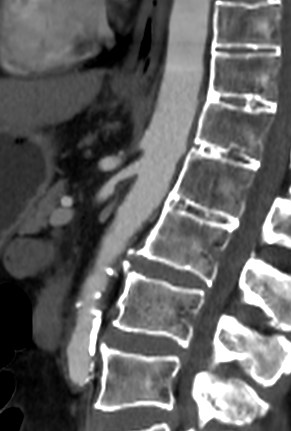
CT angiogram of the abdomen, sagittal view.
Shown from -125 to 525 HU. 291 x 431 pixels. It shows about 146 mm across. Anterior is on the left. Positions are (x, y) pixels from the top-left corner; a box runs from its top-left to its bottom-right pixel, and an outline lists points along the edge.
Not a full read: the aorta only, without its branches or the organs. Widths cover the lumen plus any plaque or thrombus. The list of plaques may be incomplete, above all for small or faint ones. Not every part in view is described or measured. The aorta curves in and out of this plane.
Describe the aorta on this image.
Aorta from the descending thoracic part to the abdominal part outline (175, 0) (209, 0) (195, 112) (164, 195) (109, 263) (115, 275) (106, 277) (97, 299) (101, 322) (91, 380) (71, 385) (63, 368) (72, 338) (67, 327) (78, 320) (75, 304) (97, 267) (117, 209) (137, 182) (135, 167) (145, 154) (140, 143) (165, 77): not aneurysmal, dissected or narrowed, greatest width here about 20 mm. Non-calcified plaque or thrombus: (65, 363); (71, 329). Wall calcification: (78, 304); (87, 379); (93, 334); (109, 271).